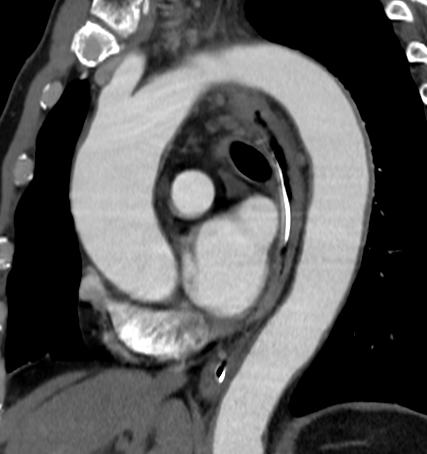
Oblique sagittal (candy-cane) CT angiogram reformat of the thoracic aorta.
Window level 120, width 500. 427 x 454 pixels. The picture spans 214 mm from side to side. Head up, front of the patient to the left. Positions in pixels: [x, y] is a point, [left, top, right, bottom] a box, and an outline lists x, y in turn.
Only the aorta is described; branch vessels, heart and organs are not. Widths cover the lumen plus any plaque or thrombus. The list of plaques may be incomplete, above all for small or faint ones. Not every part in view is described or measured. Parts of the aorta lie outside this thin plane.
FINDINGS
Aorta from the ascending part to the diaphragm [72, 45, 369, 453]: mild dilatation in the ascending part and in the descending part, greatest width here about 40 mm. Non-calcified wall material: [311, 178]; [355, 270]; [366, 216].
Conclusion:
Mild dilatation of the proximal ascending aorta and descending aorta. Atherosclerosis, with non-calcified plaque or thrombus.